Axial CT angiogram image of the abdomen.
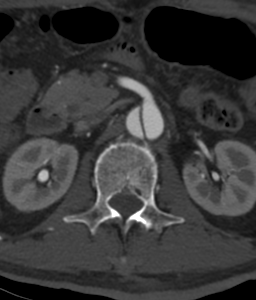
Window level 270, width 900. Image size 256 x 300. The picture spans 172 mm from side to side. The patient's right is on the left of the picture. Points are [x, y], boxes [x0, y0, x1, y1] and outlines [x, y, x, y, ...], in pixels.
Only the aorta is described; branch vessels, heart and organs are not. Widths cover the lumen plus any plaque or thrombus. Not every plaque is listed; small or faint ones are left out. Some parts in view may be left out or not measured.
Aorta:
Abdominal aorta [127, 100, 162, 138]: dissected, with a true and a false lumen, diameter about 25 mm. True lumen: outline [148, 100, 153, 101, 162, 118, 162, 130, 154, 138, 148, 138, 146, 136, 142, 117, 143, 103], on the left side, about 430 HU. False lumen: outline [137, 107, 139, 107, 138, 119, 143, 137, 132, 134, 127, 127, 127, 117, 129, 113], on the right side, near 400 HU.
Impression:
Dissection of the abdominal aorta.